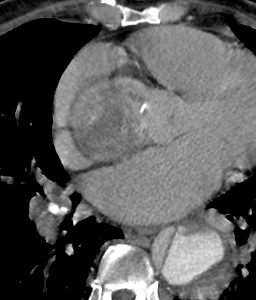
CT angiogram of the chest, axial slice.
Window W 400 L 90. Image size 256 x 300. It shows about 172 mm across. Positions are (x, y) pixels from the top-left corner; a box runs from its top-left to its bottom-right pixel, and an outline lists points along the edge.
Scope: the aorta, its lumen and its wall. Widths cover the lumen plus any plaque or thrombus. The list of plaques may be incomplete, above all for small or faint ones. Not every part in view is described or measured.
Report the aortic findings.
Descending aorta outline (187, 223) (214, 230) (223, 240) (227, 252) (225, 264) (215, 276) (201, 285) (189, 288) (169, 283) (162, 275) (157, 274) (151, 266) (153, 243) (160, 232) (164, 228) (176, 227): aneurysm with dissection, 52 x 43 mm. True lumen: outline (167, 227) (173, 227) (175, 229) (169, 237) (171, 241) (167, 244) (161, 266) (157, 269) (152, 259) (153, 243) (160, 232), along the right wall, near 140 HU. False lumen: outline (179, 226) (183, 226) (187, 229) (184, 235) (188, 233) (193, 234) (199, 231) (204, 232) (207, 229) (214, 230) (221, 239) (224, 249) (222, 258) (206, 270) (185, 283) (171, 284) (160, 271), about 200 HU. Non-calcified plaque or thrombus: outline (225, 249) (227, 252) (225, 264) (215, 276) (198, 286) (189, 288) (179, 286) (189, 282) (220, 261) (223, 258), along the left posterior wall.